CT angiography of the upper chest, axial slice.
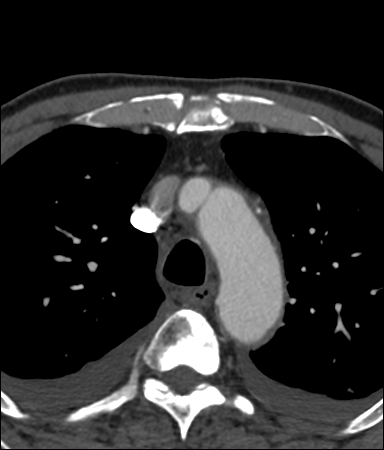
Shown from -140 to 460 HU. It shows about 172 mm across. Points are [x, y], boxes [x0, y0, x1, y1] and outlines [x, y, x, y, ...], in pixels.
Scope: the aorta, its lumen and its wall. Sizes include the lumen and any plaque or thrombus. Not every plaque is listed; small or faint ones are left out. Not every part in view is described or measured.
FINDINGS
Aortic arch outline [219, 188, 236, 192, 245, 206, 255, 211, 255, 220, 269, 240, 278, 263, 281, 305, 275, 320, 253, 339, 235, 336, 222, 320, 219, 305, 221, 271, 218, 259, 200, 229, 201, 200, 209, 192]: not aneurysmal, dissected or narrowed, seen along its length, about 27 mm in width.
Summary:
No aneurysm, dissection or stenosis here.